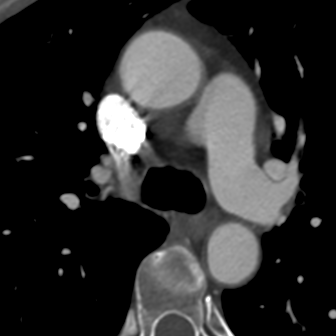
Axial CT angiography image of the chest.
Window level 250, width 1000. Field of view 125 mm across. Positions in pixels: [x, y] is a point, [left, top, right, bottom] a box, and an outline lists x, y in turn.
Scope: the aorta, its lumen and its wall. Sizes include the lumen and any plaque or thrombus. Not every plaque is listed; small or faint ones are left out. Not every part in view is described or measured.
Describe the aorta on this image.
Ascending aorta: [121, 31, 199, 106]
- finding: no aneurysm, dissection or stenosis
- size: diameter about 29 mm
Descending aorta: [209, 226, 255, 280]
- finding: not aneurysmal, dissected or narrowed
- size: 21 x 18 mm